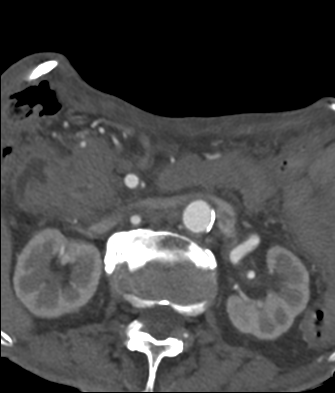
CT angiography of the abdomen, axial slice.
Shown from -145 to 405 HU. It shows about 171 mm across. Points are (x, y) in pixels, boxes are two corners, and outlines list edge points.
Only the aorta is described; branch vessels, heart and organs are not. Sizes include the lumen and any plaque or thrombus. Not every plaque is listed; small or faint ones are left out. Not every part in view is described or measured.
Findings:
Abdominal aorta (183, 202)-(214, 231): single lumen, without aneurysm or stenosis, 16 x 15 mm. Patent lumen: near 280 HU. Wall calcification: (213, 216), on the left side.
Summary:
No aneurysm, dissection or stenosis here. Atherosclerosis, with aortic wall calcification.